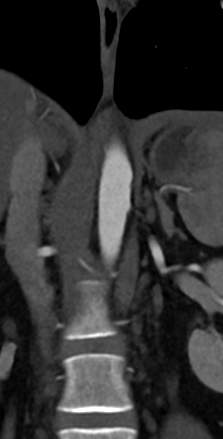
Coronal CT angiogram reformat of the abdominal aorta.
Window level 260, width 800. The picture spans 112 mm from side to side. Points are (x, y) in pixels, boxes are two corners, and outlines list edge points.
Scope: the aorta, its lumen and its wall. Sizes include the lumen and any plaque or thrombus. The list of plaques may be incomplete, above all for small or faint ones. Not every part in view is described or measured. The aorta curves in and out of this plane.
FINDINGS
Abdominal aorta outline (112, 148) (119, 148) (126, 157) (130, 166) (131, 180) (128, 185) (130, 189) (128, 210) (124, 216) (118, 249) (115, 257) (107, 260) (99, 231) (100, 186) (104, 163): normal, greatest width here about 14 mm.
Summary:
Normal aorta here.